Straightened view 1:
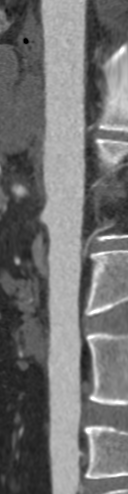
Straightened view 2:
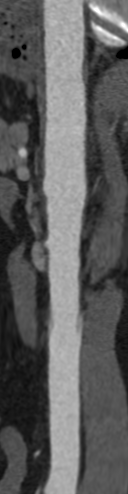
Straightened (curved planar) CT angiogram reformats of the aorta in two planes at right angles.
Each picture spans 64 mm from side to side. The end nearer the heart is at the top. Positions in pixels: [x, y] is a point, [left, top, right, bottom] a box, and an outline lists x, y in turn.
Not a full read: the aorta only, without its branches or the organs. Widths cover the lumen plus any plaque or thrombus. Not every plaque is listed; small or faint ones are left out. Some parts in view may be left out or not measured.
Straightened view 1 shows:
Aorta from the descending thoracic part to the abdominal part [41, 0, 84, 493]: unremarkable, greatest width here about 20 mm.
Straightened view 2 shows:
Aorta from the descending thoracic part to the abdominal part [43, 0, 87, 493]: no aneurysm, dissection or stenosis, greatest width here about 20 mm. Non-calcified plaque or thrombus: [84, 71].
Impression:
No aneurysm, dissection or stenosis here. Non-calcified plaque or thrombus.